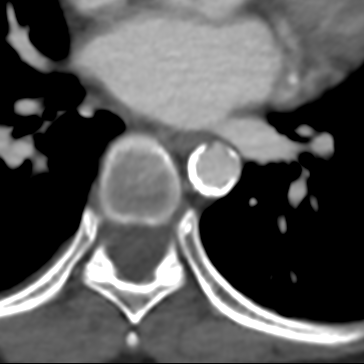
CT angiography of the chest, axial slice.
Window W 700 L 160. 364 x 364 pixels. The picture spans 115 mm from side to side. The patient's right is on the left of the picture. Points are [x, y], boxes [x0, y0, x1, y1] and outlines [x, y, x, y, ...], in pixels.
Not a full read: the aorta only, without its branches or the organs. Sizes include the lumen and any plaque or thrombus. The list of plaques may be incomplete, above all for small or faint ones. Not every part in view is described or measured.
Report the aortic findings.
[{"segment": "descending thoracic aorta", "location": "[186, 145, 240, 197]", "finding": "not aneurysmal, dissected or narrowed", "size": "measuring 18 by 17 mm", "lumen": "outline [208, 145, 227, 151, 237, 166, 236, 177, 223, 188, 207, 188, 196, 173, 196, 164]", "calcified plaque": "[192, 171], on the right posterior side; [232, 153], along the left anterior wall"}]